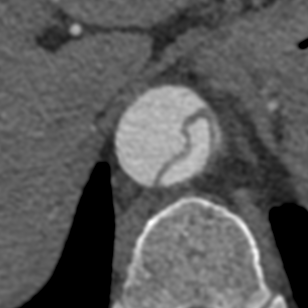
Axial CT angiogram image of the aorta.
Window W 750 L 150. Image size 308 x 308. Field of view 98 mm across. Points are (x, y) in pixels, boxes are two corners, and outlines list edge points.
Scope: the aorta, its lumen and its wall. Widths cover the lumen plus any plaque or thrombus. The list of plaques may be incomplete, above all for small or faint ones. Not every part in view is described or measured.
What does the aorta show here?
Aorta: outline (163, 87) (186, 89) (201, 102) (201, 115) (208, 123) (208, 154) (203, 164) (187, 178) (173, 183) (140, 183) (121, 164) (116, 134) (125, 112) (148, 91)
- finding: dissection, with two lumens
- size: about 31 mm across
- true lumen: outline (199, 118) (208, 123) (208, 154) (203, 164) (191, 176) (164, 183) (162, 176) (190, 153) (192, 142) (188, 127), on the left posterior side
- false lumen: (149, 135), along the right anterior wall, about 280 HU